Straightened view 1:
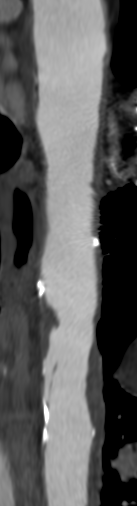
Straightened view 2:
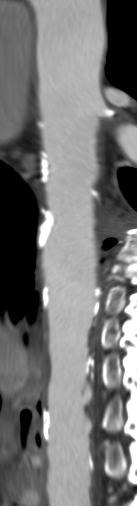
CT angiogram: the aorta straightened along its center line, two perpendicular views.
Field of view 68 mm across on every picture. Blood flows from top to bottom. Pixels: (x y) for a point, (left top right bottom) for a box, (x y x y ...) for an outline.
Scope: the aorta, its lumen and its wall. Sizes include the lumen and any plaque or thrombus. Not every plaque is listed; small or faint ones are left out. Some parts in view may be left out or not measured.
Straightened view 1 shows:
Aorta from the ascending part to the arch outline (35 0 98 0 102 14 105 48 101 62 105 69 100 72 87 182 89 232 99 245 92 255 95 306 39 276 51 214 50 166 38 124 40 96 35 90 40 72): no aneurysm, dissection or stenosis, greatest width here about 34 mm. Calcified plaque: (96 242).
Descending aorta outline (39 277 93 306 97 315 93 364 100 374 95 388 100 390 103 407 98 447 92 455 95 505 42 505 45 483 40 437 45 418 38 396 44 376): non-enhancing wall thickening beside the lumen, up to about 29 mm wide on this picture. Patent lumen: outline (50 285 94 307 83 392 93 434 87 455 84 505 49 505 47 495 43 459 51 434 43 371 47 369 51 332 59 326 57 311 45 293), about 270 HU. Wall thickening: outline (43 295 56 311 58 320 58 326 50 332 48 349 44 349 42 345 40 331 42 314 38 304 43 299); outline (96 429 100 437 96 444 98 447 92 455 93 470 96 476 94 493 96 503 85 505 88 455 93 432); outline (91 347 96 352 94 369 99 373 99 385 95 388 100 390 99 397 103 403 102 416 98 418 99 425 90 422 84 393 88 354). Calcified plaque: (41 290); (46 413).
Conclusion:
Non-enhancing wall thickening of the descending aorta. Aortic wall calcification.